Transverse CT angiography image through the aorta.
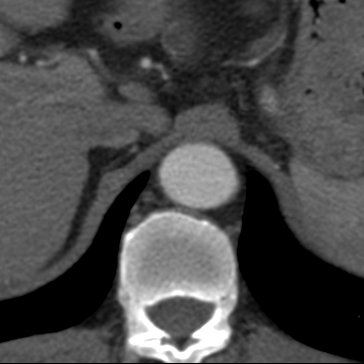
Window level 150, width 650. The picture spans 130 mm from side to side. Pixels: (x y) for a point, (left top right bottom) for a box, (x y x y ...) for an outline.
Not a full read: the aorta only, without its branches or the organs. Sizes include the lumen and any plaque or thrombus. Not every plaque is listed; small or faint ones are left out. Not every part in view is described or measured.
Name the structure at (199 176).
Contrast-filled lumen of the aorta.
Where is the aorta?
(168 146 233 207).
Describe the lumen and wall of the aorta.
Contrast-filled lumen: about 240 HU.
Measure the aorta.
24 x 22 mm.
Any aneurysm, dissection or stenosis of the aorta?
No aneurysm, dissection or stenosis.